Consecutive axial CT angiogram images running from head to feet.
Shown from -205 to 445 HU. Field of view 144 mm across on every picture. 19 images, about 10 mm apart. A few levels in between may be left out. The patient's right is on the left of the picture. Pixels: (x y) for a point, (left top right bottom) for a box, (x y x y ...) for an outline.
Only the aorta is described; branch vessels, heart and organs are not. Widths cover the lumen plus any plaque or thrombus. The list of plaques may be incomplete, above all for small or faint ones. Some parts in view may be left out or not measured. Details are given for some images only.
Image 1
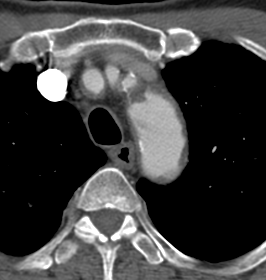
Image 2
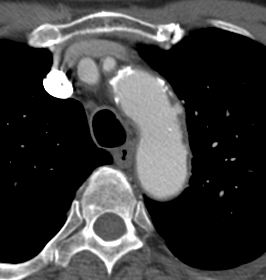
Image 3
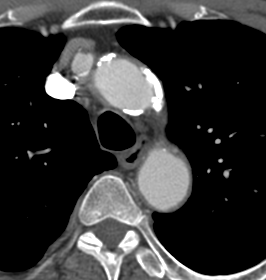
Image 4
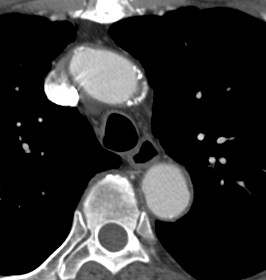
Image 4. Ascending aorta (69 47 144 104): no aneurysm, dissection or stenosis, short axis about 27 mm (oblique cut). Calcified plaque: (129 102), along the left posterior wall; (139 76), on the left side. Descending thoracic aorta (140 165 188 217): single lumen, without aneurysm or stenosis, measuring 29 by 26 mm. Non-calcified plaque or thrombus: (143 198), on the right side.
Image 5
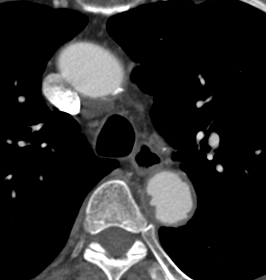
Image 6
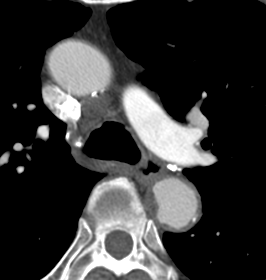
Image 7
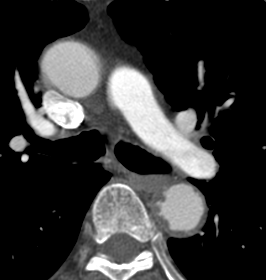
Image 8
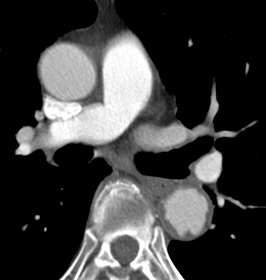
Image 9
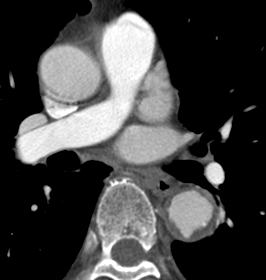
Image 6. Ascending aorta (50 41 109 97): single lumen, without aneurysm or stenosis, about 28 mm wide, cut at a slant. Calcified plaque: (93 94), along the left posterior wall. Descending thoracic aorta (149 177 198 229): single lumen, without aneurysm or stenosis, 30 x 27 mm. Contrast-filled lumen: (172 194). Non-calcified plaque or thrombus: (153 206), on the right side; (188 183), on the left anterior side.
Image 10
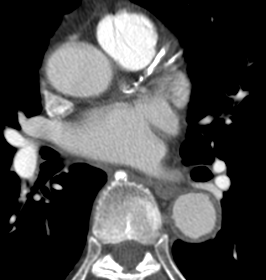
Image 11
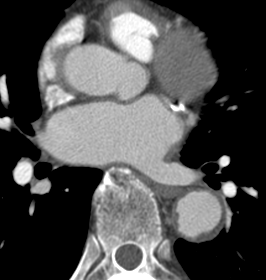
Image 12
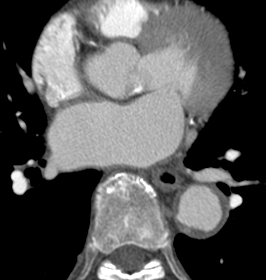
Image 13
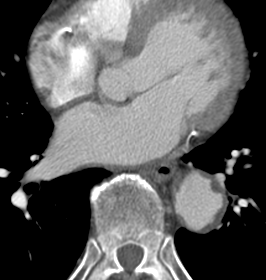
Image 12. Descending thoracic aorta (177 187 224 234): not aneurysmal, dissected or narrowed, measuring 28 by 26 mm. Contrast-filled lumen: (199 208). Non-calcified plaque or thrombus: (199 231), on the posterior side; (221 203), on the left side.
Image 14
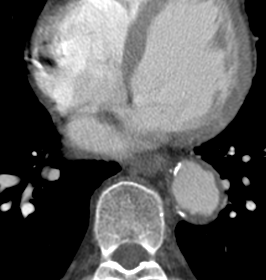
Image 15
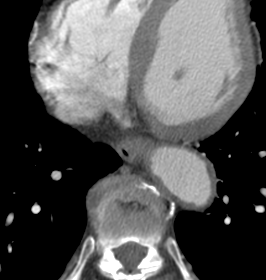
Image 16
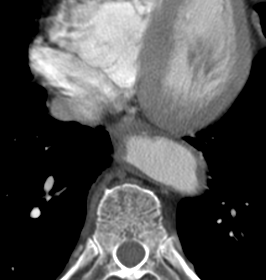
Image 16. Descending thoracic aorta (128 136 201 190): no aneurysm, dissection or stenosis, cut lengthwise, about 23 mm wide. Non-calcified plaque or thrombus: (198 171).
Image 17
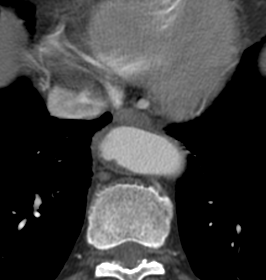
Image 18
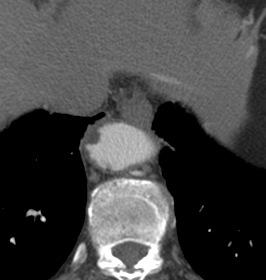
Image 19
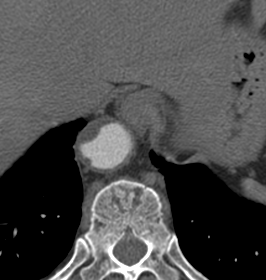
Image 19. Aorta (81 123 129 167): not aneurysmal, dissected or narrowed, 27 x 24 mm. Non-calcified plaque or thrombus: (91 134), along the right anterior wall.
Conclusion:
No aneurysm, dissection or stenosis on these images. Calcified and non-calcified wall material.